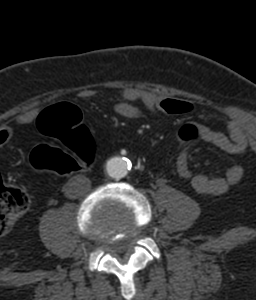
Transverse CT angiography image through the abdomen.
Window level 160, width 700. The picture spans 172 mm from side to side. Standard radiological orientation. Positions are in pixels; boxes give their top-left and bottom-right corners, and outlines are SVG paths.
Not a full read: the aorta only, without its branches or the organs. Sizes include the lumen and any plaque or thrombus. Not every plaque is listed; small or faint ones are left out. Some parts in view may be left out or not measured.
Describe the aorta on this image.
Abdominal aorta x1=107 y1=157 x2=130 y2=177: single lumen, without aneurysm or stenosis, measuring 17 by 14 mm. Calcified plaque: (x=129, y=163), along the left wall.